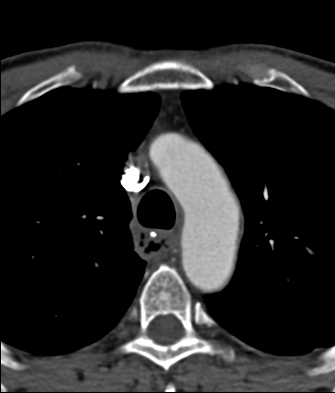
Transverse CT angiogram image through the upper chest.
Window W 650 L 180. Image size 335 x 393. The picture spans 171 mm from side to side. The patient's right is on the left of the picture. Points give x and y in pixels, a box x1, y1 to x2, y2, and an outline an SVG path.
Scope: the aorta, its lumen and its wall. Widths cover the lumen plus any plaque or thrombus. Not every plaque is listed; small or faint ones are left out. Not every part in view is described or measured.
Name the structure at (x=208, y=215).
Contrast-filled lumen of the aortic arch.
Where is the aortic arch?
Outline M168 134H176L197 144L211 158L237 207V230L231 269L223 282L215 289H204L197 286L186 274L183 266L182 233L185 225V210L162 178L159 167L153 161L156 149Z.
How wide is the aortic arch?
Seen along its length, about 27 mm in width.
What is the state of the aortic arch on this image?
Not aneurysm-sized on this cut, with no dissection or stenosis.
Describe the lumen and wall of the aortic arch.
Contrast-filled lumen: about 310 HU.